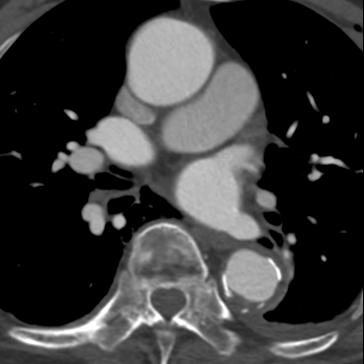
CT angiogram of the chest, axial slice.
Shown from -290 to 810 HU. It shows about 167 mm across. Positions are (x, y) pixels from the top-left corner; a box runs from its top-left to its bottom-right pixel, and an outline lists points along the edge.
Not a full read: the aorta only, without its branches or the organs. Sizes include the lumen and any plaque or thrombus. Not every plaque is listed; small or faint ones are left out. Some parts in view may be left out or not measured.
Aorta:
Ascending aorta (126, 17)-(213, 104): wider than usual, diameter about 40 mm.
Descending thoracic aorta (220, 246)-(284, 311): no aneurysm, dissection or stenosis, measuring 30 by 30 mm. Lumen: outline (240, 249) (249, 249) (261, 255) (273, 272) (276, 287) (273, 294) (263, 301) (249, 301) (234, 292) (228, 283) (230, 273) (226, 272) (227, 261). Non-calcified wall material: outline (236, 296) (241, 296) (249, 302) (257, 302) (257, 309) (251, 311) (249, 306) (239, 308) (232, 304) (230, 299), on the posterior side; (262, 251), on the anterior side; outline (279, 283) (283, 283) (280, 295) (272, 304) (268, 304) (268, 299) (274, 294), on the left posterior side. Wall calcification: (224, 280), on the right side; (278, 274), along the left anterior wall.
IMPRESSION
Mild dilatation of the ascending aorta. Calcified plaque and non-calcified plaque or thrombus.